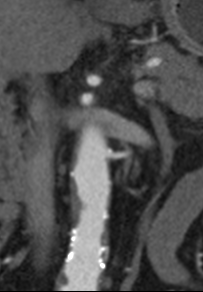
Coronal CT angiogram reformat of the abdominal aorta.
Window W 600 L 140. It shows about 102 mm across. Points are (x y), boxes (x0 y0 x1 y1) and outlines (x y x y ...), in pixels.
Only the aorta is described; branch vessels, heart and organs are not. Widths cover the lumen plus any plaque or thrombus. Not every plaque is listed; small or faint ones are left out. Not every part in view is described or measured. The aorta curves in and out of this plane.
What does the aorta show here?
Abdominal aorta (54 123 113 290): no aneurysm, dissection or stenosis, up to about 21 mm wide on this picture. Lumen: outline (91 125 99 131 104 151 112 153 105 158 108 187 101 190 108 195 94 260 99 274 95 290 62 290 68 283 65 265 74 257 84 207 74 168 84 131). Non-calcified wall material: outline (62 267 67 283 57 290 57 276); outline (81 131 83 135 77 162 72 168 70 164 73 161 75 140); outline (70 178 75 181 77 195 83 206 77 225 74 224 74 208 69 194). Wall calcification: (70 256); (73 238); (102 249); (102 265).